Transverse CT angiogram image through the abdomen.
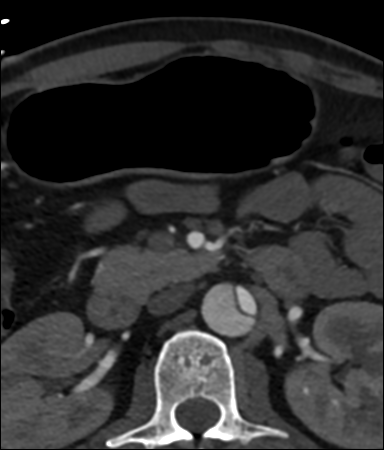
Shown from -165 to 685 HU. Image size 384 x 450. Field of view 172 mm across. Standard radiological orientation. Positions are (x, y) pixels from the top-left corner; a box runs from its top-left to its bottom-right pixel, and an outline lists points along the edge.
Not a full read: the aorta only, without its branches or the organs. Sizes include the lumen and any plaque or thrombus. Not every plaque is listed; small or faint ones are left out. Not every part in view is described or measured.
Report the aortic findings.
Abdominal aorta: (203, 285)-(255, 335)
- finding: dissection, with two lumens
- size: 25 x 23 mm
- true lumen: outline (236, 287) (242, 287) (252, 295) (255, 303) (253, 315) (249, 315) (237, 302), on the left anterior side, near 400 HU
- false lumen: (220, 311), about 280 HU